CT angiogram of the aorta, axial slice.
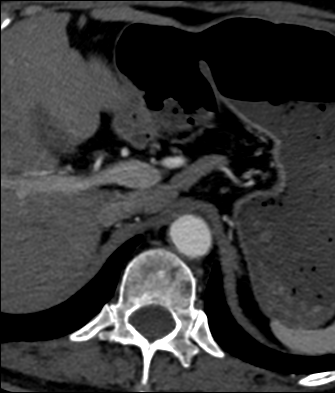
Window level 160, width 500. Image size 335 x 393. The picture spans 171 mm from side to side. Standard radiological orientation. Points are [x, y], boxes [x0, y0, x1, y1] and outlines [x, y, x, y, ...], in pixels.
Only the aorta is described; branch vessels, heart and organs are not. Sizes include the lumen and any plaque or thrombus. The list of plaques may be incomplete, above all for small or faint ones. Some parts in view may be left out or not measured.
Findings:
Aorta [170, 216, 209, 254]: not aneurysmal, dissected or narrowed, 22 x 18 mm. Contrast-filled lumen: near 240 HU.
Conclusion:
No aneurysm, dissection or stenosis here.